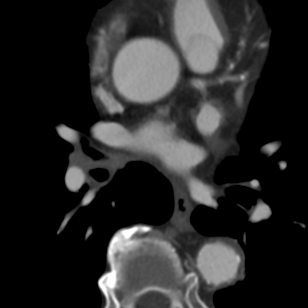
Transverse CT angiography image through the chest.
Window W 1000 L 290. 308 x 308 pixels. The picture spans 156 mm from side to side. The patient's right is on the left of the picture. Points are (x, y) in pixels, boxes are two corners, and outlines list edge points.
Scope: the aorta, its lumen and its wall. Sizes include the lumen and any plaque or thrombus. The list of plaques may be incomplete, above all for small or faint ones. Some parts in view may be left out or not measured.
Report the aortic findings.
[{"segment": "proximal ascending aorta", "location": "(113, 40)-(177, 100)", "finding": "single lumen, without aneurysm or stenosis", "size": "diameter about 32 mm"},
{"segment": "descending aorta", "location": "(198, 238)-(242, 284)", "finding": "single lumen, without aneurysm or stenosis", "size": "diameter about 24 mm", "patent lumen": "outline (208, 244) (219, 244) (234, 252) (238, 263) (233, 276) (218, 283) (203, 276) (198, 267) (198, 252)", "non-calcified plaque or thrombus": "(226, 242), on the anterior side"}]